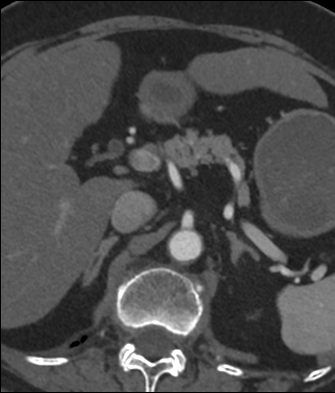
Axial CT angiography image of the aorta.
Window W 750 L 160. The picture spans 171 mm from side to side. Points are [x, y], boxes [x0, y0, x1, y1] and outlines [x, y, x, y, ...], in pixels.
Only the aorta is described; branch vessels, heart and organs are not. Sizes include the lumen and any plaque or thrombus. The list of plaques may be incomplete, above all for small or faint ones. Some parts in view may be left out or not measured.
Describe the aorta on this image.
Aorta: outline [182, 227, 192, 228, 201, 240, 201, 250, 193, 260, 188, 262, 175, 260, 168, 251, 170, 235]
- finding: single lumen, without aneurysm or stenosis
- size: diameter about 18 mm